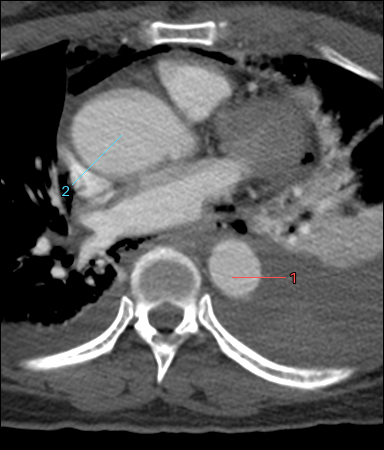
Axial CT angiogram image of the chest.
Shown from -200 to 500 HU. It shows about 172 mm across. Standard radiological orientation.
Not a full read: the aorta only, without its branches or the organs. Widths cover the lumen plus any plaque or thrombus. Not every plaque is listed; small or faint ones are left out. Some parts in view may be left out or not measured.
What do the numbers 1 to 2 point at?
1. Contrast-filled lumen of the descending aorta.
2. Contrast-filled lumen of the proximal ascending aorta.
Borderline calibre of the proximal ascending aorta.